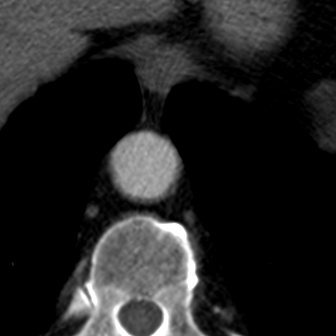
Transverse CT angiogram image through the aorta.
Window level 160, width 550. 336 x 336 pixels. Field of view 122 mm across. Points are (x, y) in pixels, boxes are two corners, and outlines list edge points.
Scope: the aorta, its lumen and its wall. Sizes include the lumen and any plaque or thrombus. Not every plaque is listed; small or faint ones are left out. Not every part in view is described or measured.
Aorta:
Aorta (110, 132)-(178, 202): single lumen, without aneurysm or stenosis, about 25 mm across. Lumen: near 230 HU. Non-calcified wall material: (114, 177), on the right side.
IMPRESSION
No aneurysm, dissection or stenosis here. Atherosclerosis, with non-calcified plaque or thrombus.